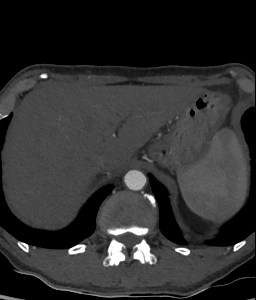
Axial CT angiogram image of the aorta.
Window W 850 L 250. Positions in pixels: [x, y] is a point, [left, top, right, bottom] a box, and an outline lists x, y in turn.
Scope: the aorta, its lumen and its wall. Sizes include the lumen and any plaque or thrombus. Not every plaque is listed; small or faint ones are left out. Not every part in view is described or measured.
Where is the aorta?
Outline [131, 171, 137, 171, 143, 175, 145, 181, 140, 188, 134, 189, 127, 185, 125, 177].
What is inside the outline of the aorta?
Contrast-filled lumen: about 380 HU.
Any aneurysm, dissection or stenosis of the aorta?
No aneurysm, dissection or stenosis.